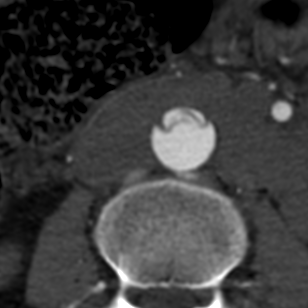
CT angiography of the abdomen, axial slice.
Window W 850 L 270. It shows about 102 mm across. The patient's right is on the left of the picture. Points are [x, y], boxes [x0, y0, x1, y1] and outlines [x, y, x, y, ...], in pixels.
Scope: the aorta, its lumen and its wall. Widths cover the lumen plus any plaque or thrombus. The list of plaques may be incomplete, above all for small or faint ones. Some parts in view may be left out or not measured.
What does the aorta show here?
Abdominal aorta: outline [170, 110, 195, 110, 213, 126, 213, 147, 209, 155, 186, 172, 168, 168, 151, 145, 151, 133]
- finding: dissection, with two lumens
- size: measuring 21 by 20 mm
- true lumen: outline [170, 110, 183, 110, 186, 114, 195, 110, 203, 116, 204, 122, 180, 121, 166, 127, 163, 117], on the anterior side
- false lumen: outline [180, 122, 209, 126, 213, 134, 209, 155, 186, 172, 168, 168, 151, 145, 151, 133, 156, 128, 170, 130], about 490 HU